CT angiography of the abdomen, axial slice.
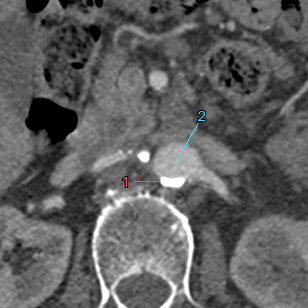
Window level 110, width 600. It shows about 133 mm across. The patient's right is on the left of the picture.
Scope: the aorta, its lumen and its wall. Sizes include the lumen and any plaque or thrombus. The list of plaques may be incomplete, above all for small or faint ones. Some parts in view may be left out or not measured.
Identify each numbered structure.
1. Calcified plaque in the abdominal aorta.
2. Patent lumen of the abdominal aorta.
No aneurysm, dissection or stenosis here. Atherosclerosis, with calcified plaque.